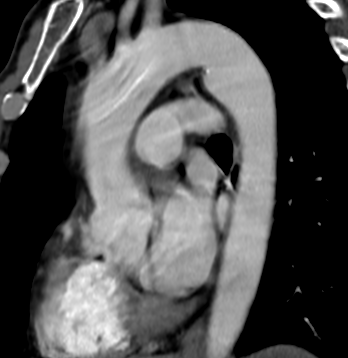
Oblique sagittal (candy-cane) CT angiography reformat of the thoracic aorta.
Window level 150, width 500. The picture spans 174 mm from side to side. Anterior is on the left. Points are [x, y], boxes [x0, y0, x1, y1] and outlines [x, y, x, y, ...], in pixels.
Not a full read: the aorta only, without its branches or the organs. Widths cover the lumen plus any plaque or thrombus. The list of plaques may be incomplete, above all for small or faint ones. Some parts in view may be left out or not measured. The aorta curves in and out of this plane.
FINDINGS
Aorta from the ascending part to the descending thoracic part outline [186, 20, 214, 22, 240, 37, 263, 65, 274, 105, 274, 191, 264, 259, 243, 323, 222, 357, 210, 357, 207, 338, 240, 185, 234, 116, 208, 90, 201, 66, 159, 87, 134, 122, 125, 153, 138, 214, 92, 214, 95, 200, 79, 134, 92, 65, 110, 60, 120, 40]: single lumen, without aneurysm or stenosis, up to about 32 mm wide on this picture.
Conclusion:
No aneurysm, dissection or stenosis here.